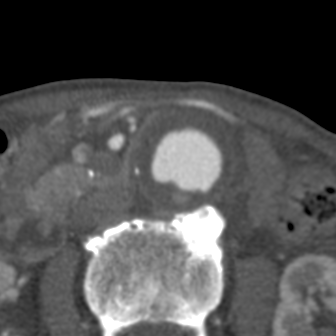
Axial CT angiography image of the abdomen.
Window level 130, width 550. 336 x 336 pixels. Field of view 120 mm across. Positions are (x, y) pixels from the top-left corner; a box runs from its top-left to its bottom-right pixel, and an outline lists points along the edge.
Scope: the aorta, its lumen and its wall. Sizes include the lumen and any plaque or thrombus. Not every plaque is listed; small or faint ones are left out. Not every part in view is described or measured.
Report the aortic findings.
Abdominal aorta outline (173, 104) (192, 104) (217, 115) (228, 128) (236, 148) (234, 173) (224, 191) (211, 202) (192, 209) (173, 209) (149, 198) (137, 184) (130, 166) (132, 139) (141, 123) (155, 111): aneurysmal dilatation, 38 x 38 mm. Patent lumen: (189, 160), near 280 HU. Non-calcified wall material: (162, 123), around most of the circumference.